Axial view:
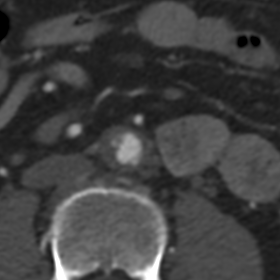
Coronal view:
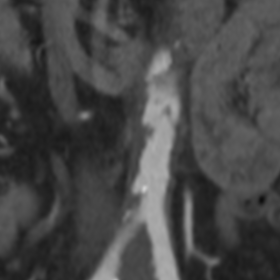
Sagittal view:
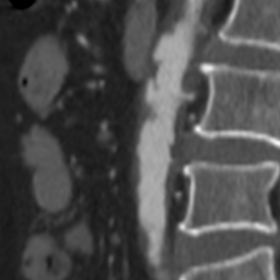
Enlarged CT angiogram views of one spot on the aorta in three planes.
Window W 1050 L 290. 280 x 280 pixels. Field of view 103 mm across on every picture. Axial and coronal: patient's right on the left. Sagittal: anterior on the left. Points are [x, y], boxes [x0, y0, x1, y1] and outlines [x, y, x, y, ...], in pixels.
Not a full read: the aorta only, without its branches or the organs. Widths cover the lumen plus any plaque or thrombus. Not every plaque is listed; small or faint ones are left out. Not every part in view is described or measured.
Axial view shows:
Abdominal aorta: [101, 124, 143, 167]
- finding: stenosis
- size: measuring 17 by 14 mm
- contrast-filled lumen: outline [127, 133, 140, 141, 136, 163, 117, 159, 119, 144], on the left posterior side, taking 40% of the vessel's area
- non-calcified wall material: [111, 139], on the right anterior side
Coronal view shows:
Abdominal aorta: [123, 95, 186, 219]
- finding: narrowed lumen (stenosis)
- size: greatest width here about 16 mm
- contrast-filled lumen: [154, 164]
- non-calcified wall material: [134, 200]; [141, 135]
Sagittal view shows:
Abdominal aorta: [149, 0, 216, 79]
- finding: not aneurysmal, dissected or narrowed
- size: greatest width here about 16 mm
- contrast-filled lumen: [173, 52]
- non-calcified wall material: [179, 11]; [203, 15]
Abdominal aorta: [131, 79, 192, 205]
- finding: luminal narrowing
- size: up to about 16 mm wide on this picture
- contrast-filled lumen: [158, 132]
- non-calcified wall material: [148, 112]; [168, 184]
Summary:
Stenosis of the abdominal aorta. Non-calcified plaque or thrombus.